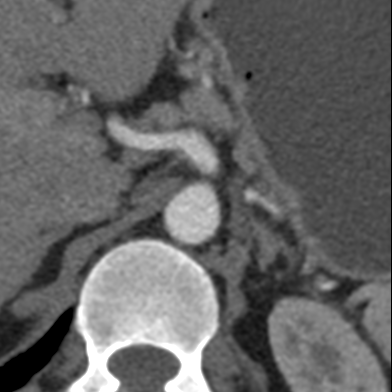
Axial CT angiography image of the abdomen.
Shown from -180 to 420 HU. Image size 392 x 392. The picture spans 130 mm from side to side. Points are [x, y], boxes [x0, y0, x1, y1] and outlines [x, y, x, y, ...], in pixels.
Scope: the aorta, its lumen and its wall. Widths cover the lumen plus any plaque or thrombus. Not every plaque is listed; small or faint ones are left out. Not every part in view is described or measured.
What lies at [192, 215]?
Patent lumen of the abdominal aorta.
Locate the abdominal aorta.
[167, 186, 218, 241].
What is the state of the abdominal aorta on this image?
Unremarkable.
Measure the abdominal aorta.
About 18 mm across.
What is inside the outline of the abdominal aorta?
Patent lumen: near 260 HU.